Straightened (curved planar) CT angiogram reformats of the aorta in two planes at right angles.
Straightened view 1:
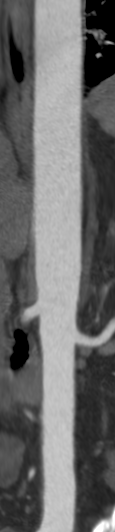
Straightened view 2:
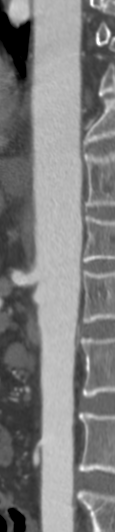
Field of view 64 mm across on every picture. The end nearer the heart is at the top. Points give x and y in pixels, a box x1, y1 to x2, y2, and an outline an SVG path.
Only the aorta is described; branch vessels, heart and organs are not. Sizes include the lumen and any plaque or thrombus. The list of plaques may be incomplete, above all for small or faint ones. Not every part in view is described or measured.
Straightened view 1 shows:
Aorta from the descending thoracic part to the abdominal part x1=29 y1=0 x2=81 y2=531: single lumen, without aneurysm or stenosis, greatest width here about 25 mm.
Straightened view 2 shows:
Aorta from the descending thoracic part to the abdominal part x1=27 y1=0 x2=81 y2=531: single lumen, without aneurysm or stenosis, up to about 26 mm wide on this picture.
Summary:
No aneurysm, dissection or stenosis here.